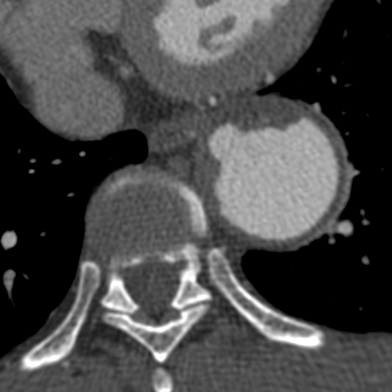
CT angiography of the chest, axial slice.
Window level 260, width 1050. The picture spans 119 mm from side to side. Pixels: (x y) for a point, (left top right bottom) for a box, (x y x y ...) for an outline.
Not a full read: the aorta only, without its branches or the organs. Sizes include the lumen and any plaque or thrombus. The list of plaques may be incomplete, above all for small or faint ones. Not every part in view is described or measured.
Aorta:
Descending thoracic aorta (201 106 337 237): aneurysmal dilatation, about 41 mm across. Non-calcified plaque or thrombus: outline (207 148 220 162 217 209 201 179 201 157), on the right side; outline (250 106 277 106 300 118 283 130 265 127 241 133 227 119), on the anterior side.
Impression:
Aneurysm of the descending thoracic aorta. Non-calcified plaque or thrombus.